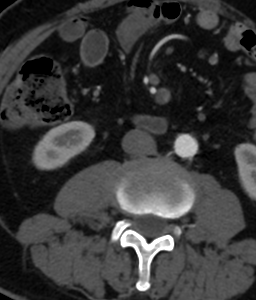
Transverse CT angiogram image through the abdomen.
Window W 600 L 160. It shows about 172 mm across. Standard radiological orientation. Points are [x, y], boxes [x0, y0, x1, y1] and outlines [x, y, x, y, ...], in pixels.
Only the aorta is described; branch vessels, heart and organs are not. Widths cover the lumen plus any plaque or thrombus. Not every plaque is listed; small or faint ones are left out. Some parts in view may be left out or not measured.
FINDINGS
Abdominal aorta [176, 135, 196, 156]: single lumen, without aneurysm or stenosis, about 14 mm across.
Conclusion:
No aneurysm, dissection or stenosis here.